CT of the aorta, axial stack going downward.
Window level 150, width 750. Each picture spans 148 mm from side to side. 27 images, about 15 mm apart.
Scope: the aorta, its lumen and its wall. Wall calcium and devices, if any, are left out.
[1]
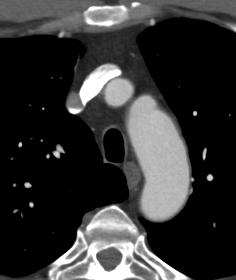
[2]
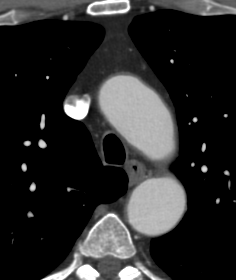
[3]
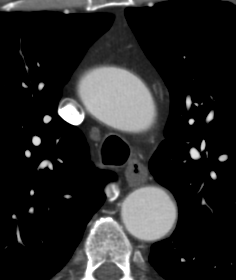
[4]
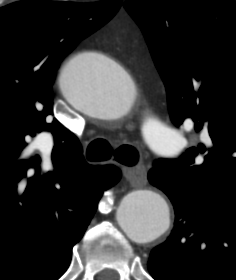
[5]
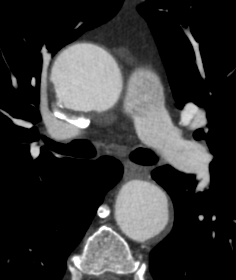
Images 1 to 5: ascending aorta, aortic arch and descending thoracic aorta.
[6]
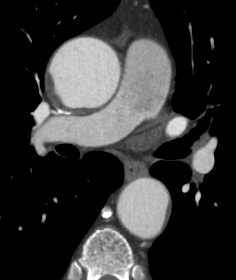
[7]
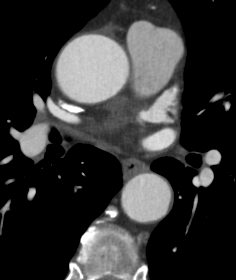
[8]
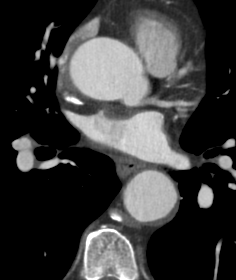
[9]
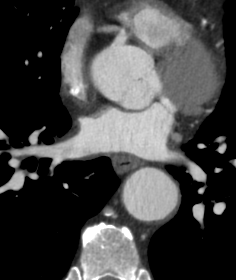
Images 6-9 pass through the ascending aorta and descending thoracic aorta.
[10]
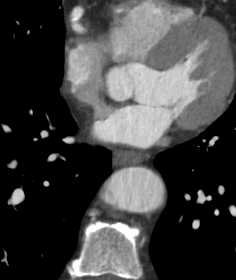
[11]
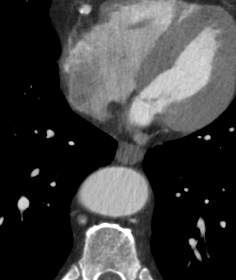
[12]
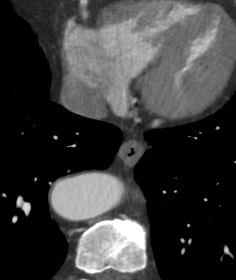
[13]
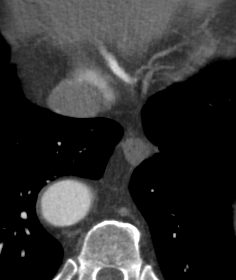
Images 10 to 13: proximal ascending aorta and descending thoracic aorta.
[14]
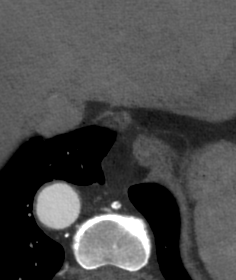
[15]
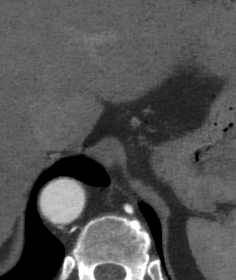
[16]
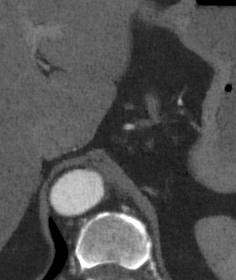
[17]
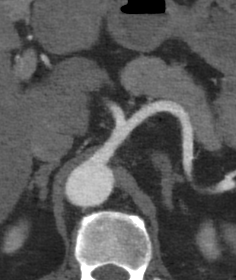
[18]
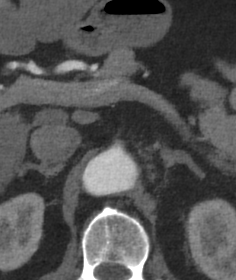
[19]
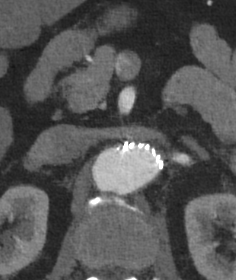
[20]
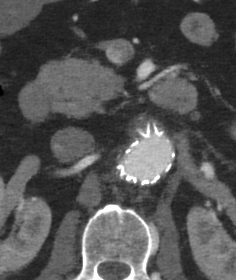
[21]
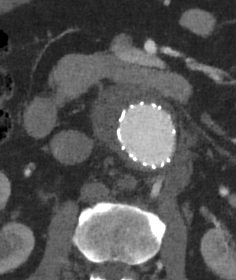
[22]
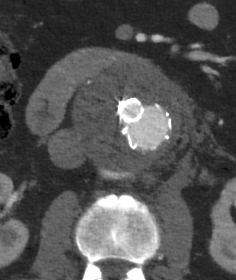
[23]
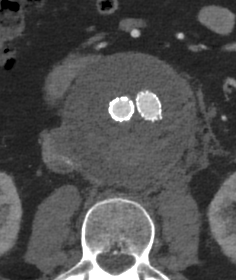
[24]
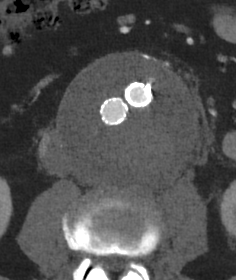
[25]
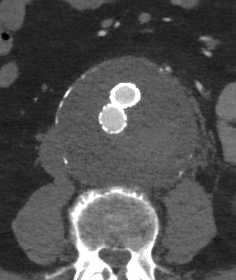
Images 21-25 pass through the abdominal aorta.
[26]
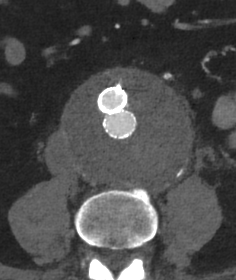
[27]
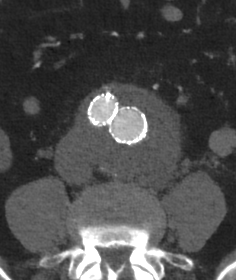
Images 26 to 27: abdominal aorta and aortic bifurcation.
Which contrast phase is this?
Contrast-enhanced, arterial phase.
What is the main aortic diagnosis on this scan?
Taken as a whole, the scan shows an aortic aneurysm.